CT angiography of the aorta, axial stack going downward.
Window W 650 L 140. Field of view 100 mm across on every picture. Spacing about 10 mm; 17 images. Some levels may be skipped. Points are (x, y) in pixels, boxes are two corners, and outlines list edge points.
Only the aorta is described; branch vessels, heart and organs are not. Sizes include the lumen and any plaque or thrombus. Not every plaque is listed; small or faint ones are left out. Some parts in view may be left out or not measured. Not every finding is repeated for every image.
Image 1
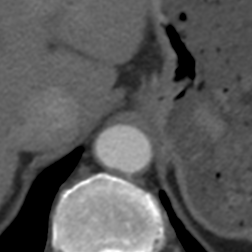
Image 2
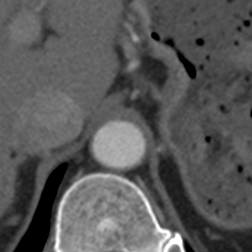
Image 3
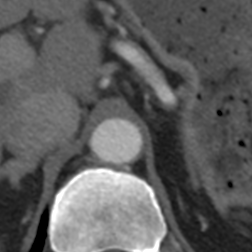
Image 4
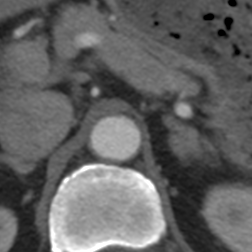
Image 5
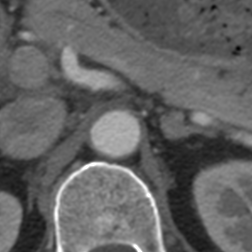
Image 1. Aorta (97, 125)-(149, 171): not aneurysmal, dissected or narrowed, measuring 22 by 18 mm.
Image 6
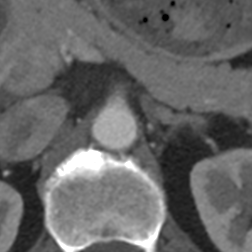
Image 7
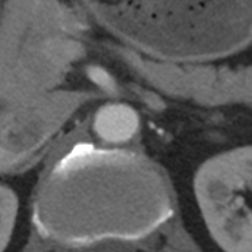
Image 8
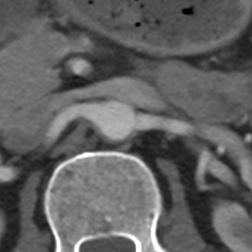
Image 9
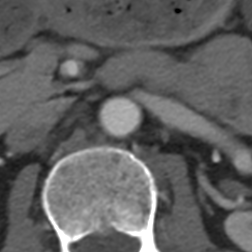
Image 7. Abdominal aorta (96, 105)-(135, 141): no aneurysm, dissection or stenosis, 16 x 15 mm.
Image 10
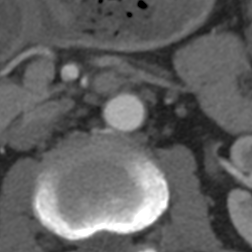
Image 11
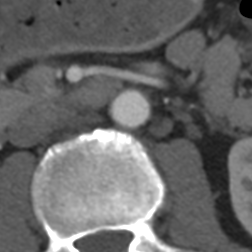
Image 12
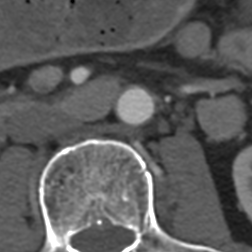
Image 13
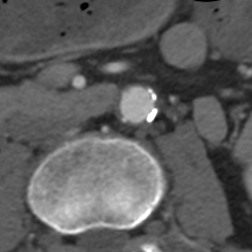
Image 13. Abdominal aorta (114, 86)-(157, 122): single lumen, without aneurysm or stenosis, short axis about 15 mm (oblique cut). Patent lumen: (137, 104). Non-calcified wall material: (117, 102), along the right wall. Wall calcification: (151, 116), along the left posterior wall; (154, 97), along the left anterior wall.
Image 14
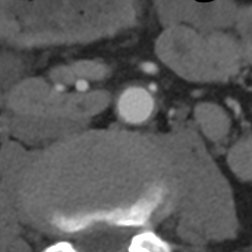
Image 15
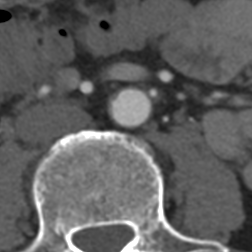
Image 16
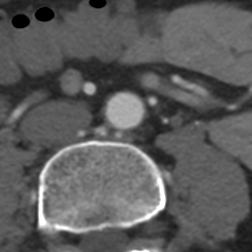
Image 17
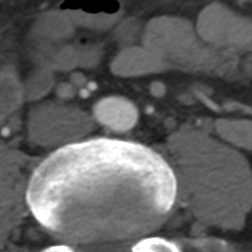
Image 14. Abdominal aorta (112, 80)-(159, 126): no aneurysm, dissection or stenosis, 19 x 19 mm. Patent lumen: (135, 104). Non-calcified wall material: (122, 89), on the right anterior side; (156, 109), on the left posterior side.
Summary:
No aneurysm, dissection or stenosis on these images. Atherosclerosis, with calcified and non-calcified wall material.